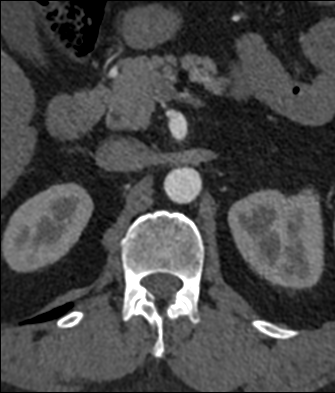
Transverse CT angiogram image through the abdomen.
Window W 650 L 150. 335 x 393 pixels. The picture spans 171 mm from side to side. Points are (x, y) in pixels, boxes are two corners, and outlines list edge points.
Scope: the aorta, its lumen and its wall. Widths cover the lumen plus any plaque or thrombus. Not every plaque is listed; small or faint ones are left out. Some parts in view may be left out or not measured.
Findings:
Abdominal aorta (165, 169)-(199, 201): normal, diameter about 18 mm. Contrast-filled lumen: about 270 HU.
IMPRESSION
Normal aorta here.